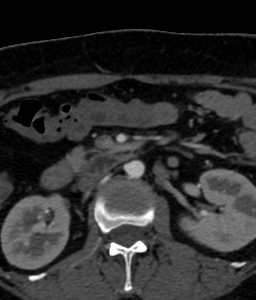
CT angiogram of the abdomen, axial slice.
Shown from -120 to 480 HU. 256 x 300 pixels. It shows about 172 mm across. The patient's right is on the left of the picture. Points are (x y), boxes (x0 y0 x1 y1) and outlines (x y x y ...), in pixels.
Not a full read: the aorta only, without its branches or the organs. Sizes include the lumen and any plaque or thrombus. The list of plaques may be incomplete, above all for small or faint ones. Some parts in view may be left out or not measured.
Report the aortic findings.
Abdominal aorta: outline (132 161 139 161 143 166 143 171 138 177 131 177 126 170 126 166)
- finding: unremarkable
- size: 12 x 11 mm